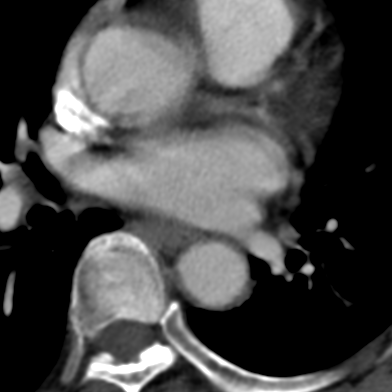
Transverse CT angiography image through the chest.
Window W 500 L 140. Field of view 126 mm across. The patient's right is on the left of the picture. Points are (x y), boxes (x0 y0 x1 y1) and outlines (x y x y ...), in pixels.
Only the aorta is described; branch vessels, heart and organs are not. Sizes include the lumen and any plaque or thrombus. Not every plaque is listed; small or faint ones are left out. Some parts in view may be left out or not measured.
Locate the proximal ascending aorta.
(79 27 188 118).
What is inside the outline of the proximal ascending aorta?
Patent lumen: about 210 HU.
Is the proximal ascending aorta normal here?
Single lumen, without aneurysm or stenosis.
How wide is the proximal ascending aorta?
Diameter about 32 mm.
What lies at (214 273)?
Patent lumen of the descending thoracic aorta.
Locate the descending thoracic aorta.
(175 239 253 309).
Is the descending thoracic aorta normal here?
Not aneurysmal, dissected or narrowed.
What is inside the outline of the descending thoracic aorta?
Patent lumen: outline (208 244 229 248 244 265 244 282 225 303 204 303 187 287 179 270 183 256 193 246), about 200 HU. Non-calcified wall material: (244 291), along the left wall.
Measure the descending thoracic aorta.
26 x 23 mm.